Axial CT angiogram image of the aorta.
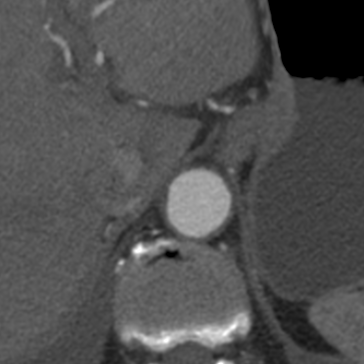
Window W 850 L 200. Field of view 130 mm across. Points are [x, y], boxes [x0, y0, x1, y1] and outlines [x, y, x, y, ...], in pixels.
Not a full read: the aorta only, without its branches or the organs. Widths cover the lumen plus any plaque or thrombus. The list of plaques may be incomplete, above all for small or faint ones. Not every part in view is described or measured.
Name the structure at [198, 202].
Lumen of the aorta.
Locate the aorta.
[168, 170, 229, 235].
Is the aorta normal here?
Single lumen, without aneurysm or stenosis.
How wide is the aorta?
24 x 22 mm.
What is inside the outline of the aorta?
Lumen: about 310 HU.